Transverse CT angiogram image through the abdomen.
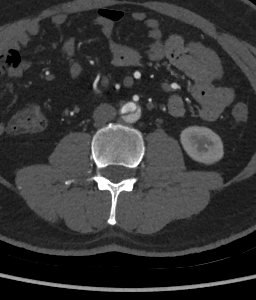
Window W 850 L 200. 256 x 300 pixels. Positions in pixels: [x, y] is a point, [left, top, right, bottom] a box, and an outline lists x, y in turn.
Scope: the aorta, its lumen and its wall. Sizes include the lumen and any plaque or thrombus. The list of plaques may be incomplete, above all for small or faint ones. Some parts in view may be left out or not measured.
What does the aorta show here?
Abdominal aorta outline [130, 100, 134, 101, 139, 108, 139, 116, 132, 121, 126, 121, 123, 118, 119, 108, 123, 102]: dissection. True lumen: outline [129, 102, 134, 103, 136, 106, 135, 108, 132, 111, 129, 110, 122, 113, 122, 107], on the anterior side, near 380 HU. False lumen: [131, 118], on the left posterior side, near 270 HU. Non-calcified plaque or thrombus: [124, 103], on the right anterior side.